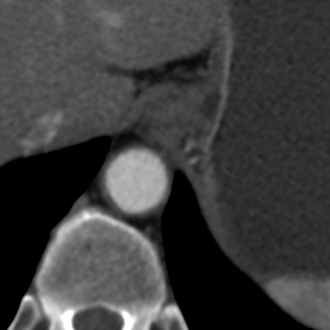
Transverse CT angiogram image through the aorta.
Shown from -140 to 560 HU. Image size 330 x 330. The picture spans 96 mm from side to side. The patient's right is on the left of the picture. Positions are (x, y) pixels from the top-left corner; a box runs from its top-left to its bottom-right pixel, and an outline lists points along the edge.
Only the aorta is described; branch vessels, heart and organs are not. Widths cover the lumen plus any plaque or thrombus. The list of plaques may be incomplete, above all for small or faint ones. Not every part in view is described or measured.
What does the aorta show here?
Aorta (103, 147)-(168, 212): no aneurysm, dissection or stenosis, about 19 mm across. Patent lumen: about 340 HU.